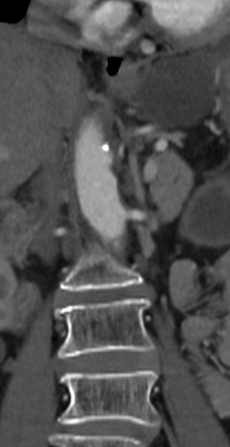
CT angiogram of the abdomen, coronal view.
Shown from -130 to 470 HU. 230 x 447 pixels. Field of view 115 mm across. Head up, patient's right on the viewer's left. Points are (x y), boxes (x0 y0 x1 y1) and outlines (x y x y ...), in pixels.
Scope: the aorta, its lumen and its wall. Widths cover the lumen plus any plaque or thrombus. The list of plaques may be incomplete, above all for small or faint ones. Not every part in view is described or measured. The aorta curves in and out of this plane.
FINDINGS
Abdominal aorta (74 119 125 240): single lumen, without aneurysm or stenosis, up to about 20 mm wide on this picture. Calcified plaque: (105 147).
Summary:
No aneurysm, dissection or stenosis here. Atherosclerosis, with calcified plaque.